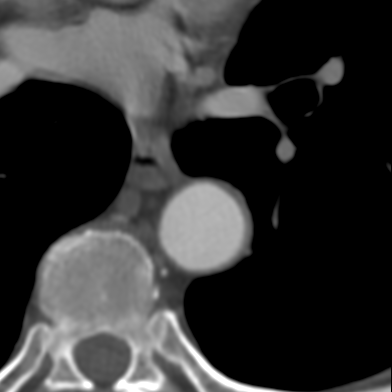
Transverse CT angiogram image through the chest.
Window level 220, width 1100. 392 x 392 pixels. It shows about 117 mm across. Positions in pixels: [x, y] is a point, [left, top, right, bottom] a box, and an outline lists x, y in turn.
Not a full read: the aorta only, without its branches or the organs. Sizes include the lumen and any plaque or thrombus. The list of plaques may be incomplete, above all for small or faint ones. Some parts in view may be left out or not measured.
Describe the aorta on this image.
Descending thoracic aorta: [161, 184, 243, 268]
- finding: single lumen, without aneurysm or stenosis
- size: diameter about 25 mm